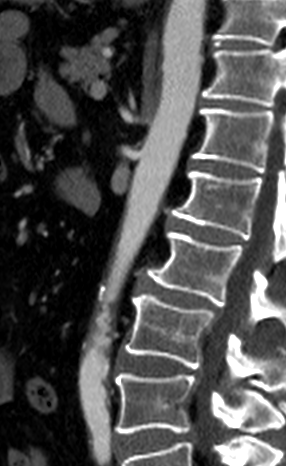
CT angiography of the abdomen, sagittal view.
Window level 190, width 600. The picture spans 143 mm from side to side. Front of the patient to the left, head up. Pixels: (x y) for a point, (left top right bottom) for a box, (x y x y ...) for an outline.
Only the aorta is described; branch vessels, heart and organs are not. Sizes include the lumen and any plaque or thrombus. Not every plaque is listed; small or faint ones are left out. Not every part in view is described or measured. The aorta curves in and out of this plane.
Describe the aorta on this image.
Aorta from the descending thoracic part to the abdominal part outline (168 0 203 0 193 107 158 207 114 295 100 295 101 287 111 286 112 281 106 279 111 250 122 234 121 220 128 215 123 211 141 161 138 153 149 139 157 114 151 111 162 79): no aneurysm, dissection or stenosis, up to about 18 mm wide on this picture. Non-calcified plaque or thrombus: outline (118 235 121 238 118 243 117 259 114 261 115 266 111 278 107 279 106 270 110 264 111 250); outline (162 79 164 80 161 91 162 99 157 112 154 112 153 104 157 101 155 92 159 89 158 81); (169 5). Calcified plaque: (102 289).
Abdominal aorta (79 302 117 417): single lumen, without aneurysm or stenosis, greatest width here about 16 mm. Lumen: (90 385). Non-calcified plaque or thrombus: outline (99 303 105 308 107 303 117 304 110 360 107 361 98 350 99 346 110 342 102 333 94 338 94 346 80 364); outline (106 375 109 376 108 392 100 381).
Left iliac artery (84 418 109 452): not aneurysmal, dissected or narrowed. Lumen: (100 429), about 290 HU. Non-calcified plaque or thrombus: (90 437), near 80 HU.